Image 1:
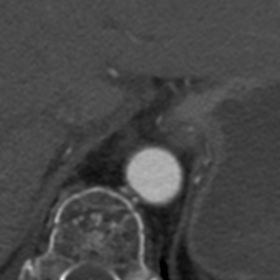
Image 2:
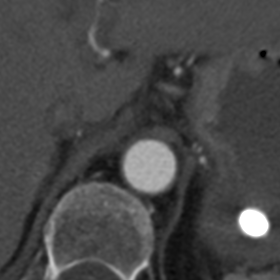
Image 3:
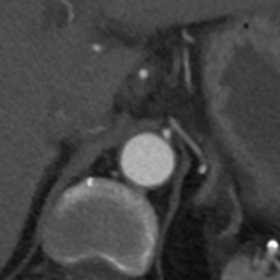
Consecutive axial CT angiogram images running from head to feet.
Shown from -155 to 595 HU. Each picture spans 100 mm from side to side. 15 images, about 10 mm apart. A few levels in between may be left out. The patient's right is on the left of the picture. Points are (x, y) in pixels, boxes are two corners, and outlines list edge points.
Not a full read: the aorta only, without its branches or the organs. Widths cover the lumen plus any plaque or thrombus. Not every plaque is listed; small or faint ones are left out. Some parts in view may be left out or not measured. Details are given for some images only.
Image 3. Aorta outline (141, 134) (159, 138) (171, 150) (173, 167) (156, 184) (138, 184) (121, 165) (125, 146): no aneurysm, dissection or stenosis, measuring 19 by 18 mm.
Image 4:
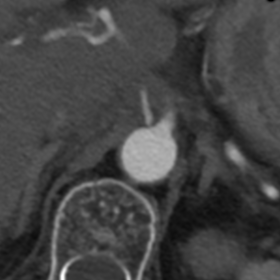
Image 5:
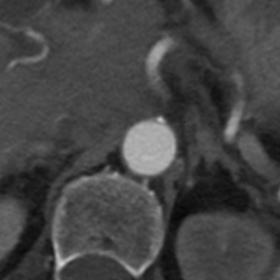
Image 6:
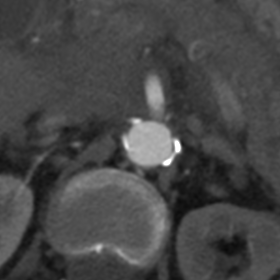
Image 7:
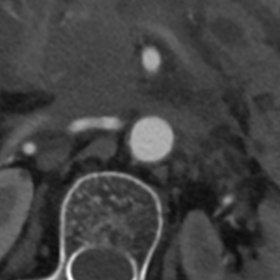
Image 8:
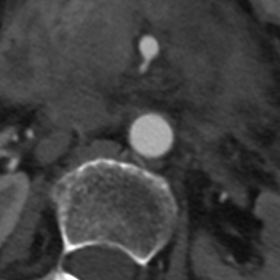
Image 6. Abdominal aorta outline (135, 119) (163, 125) (178, 140) (180, 152) (169, 167) (135, 162) (123, 150) (123, 139) (131, 131) (131, 123): not aneurysmal, dissected or narrowed, about 16 mm wide, cut at a slant. Contrast-filled lumen: (150, 143). Calcified plaque: (126, 145), along the right wall; (136, 121), along the right anterior wall; (177, 146), on the left posterior side.
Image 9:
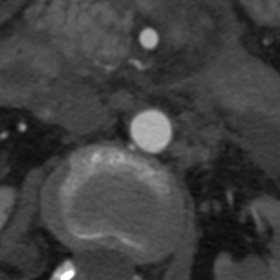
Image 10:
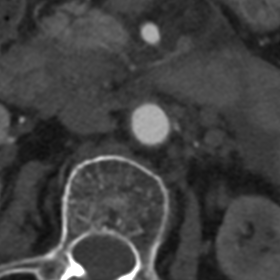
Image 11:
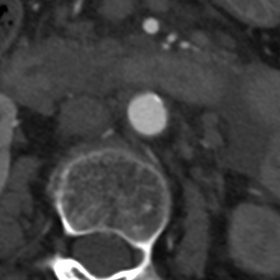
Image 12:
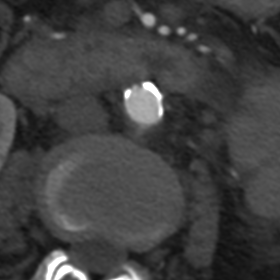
Image 11. Abdominal aorta outline (146, 91) (153, 91) (162, 100) (163, 126) (154, 133) (140, 131) (129, 116) (131, 103): single lumen, without aneurysm or stenosis, 15 x 12 mm. Calcified plaque: (157, 99), along the left anterior wall.
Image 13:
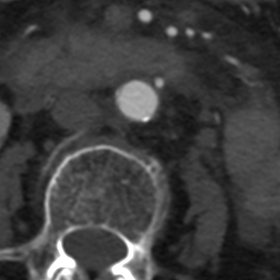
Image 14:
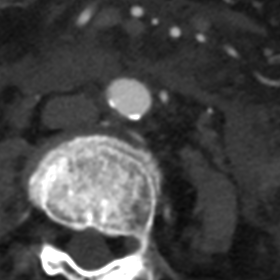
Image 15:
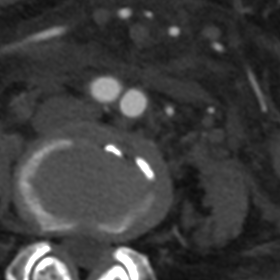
Image 14. Abdominal aorta outline (118, 80) (133, 80) (148, 93) (148, 107) (139, 120) (129, 120) (108, 107) (108, 88): not aneurysmal, dissected or narrowed, measuring 16 by 14 mm. Calcified plaque: (112, 104), along the right wall; (136, 116), on the posterior side.
IMPRESSION
No aneurysm, dissection or stenosis on these images. Calcified plaque.